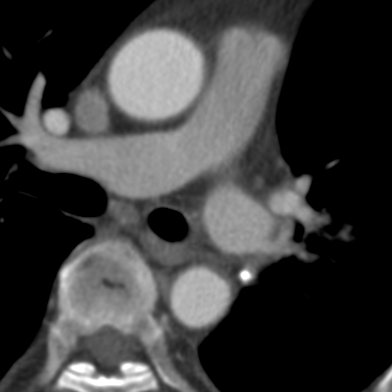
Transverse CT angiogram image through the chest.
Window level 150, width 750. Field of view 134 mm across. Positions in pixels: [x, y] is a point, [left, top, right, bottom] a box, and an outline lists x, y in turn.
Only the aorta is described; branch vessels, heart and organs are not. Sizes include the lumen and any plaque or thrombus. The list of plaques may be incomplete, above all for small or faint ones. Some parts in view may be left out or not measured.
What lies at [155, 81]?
Contrast-filled lumen of the ascending aorta.
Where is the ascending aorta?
Outline [154, 29, 176, 31, 190, 39, 204, 57, 204, 72, 200, 92, 184, 110, 162, 120, 145, 120, 127, 114, 111, 98, 109, 68, 115, 55, 133, 37].
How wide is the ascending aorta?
About 32 mm across.
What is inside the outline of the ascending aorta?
Contrast-filled lumen: about 320 HU.
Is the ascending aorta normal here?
No aneurysm, dissection or stenosis.
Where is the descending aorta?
Outline [192, 267, 207, 267, 229, 285, 229, 301, 221, 315, 199, 327, 190, 327, 180, 321, 170, 305, 172, 285].
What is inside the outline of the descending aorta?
Contrast-filled lumen: near 300 HU.
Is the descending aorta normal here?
No aneurysm, dissection or stenosis.
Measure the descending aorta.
Measuring 21 by 20 mm.